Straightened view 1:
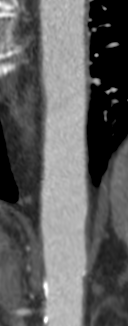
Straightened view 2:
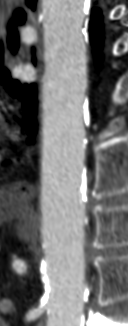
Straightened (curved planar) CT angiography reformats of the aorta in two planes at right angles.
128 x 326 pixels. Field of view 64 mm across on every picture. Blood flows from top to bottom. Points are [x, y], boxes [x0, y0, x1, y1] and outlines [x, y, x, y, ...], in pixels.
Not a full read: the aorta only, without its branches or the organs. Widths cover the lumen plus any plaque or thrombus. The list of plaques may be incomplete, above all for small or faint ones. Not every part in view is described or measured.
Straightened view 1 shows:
Aorta from the descending thoracic part to the abdominal part outline [41, 0, 87, 0, 88, 4, 82, 144, 89, 222, 80, 325, 43, 325, 49, 318, 42, 292, 47, 272, 41, 252, 40, 184, 45, 179, 46, 141]: single lumen, without aneurysm or stenosis, greatest width here about 23 mm. Non-calcified wall material: [44, 92]; [86, 232]. Wall calcification: [45, 286]; [45, 320].
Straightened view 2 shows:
Aorta from the descending thoracic part to the abdominal part outline [43, 0, 90, 0, 84, 92, 90, 123, 83, 157, 89, 197, 82, 244, 90, 296, 84, 325, 47, 325, 47, 314, 38, 310, 45, 257, 44, 72, 35, 13]: not aneurysmal, dissected or narrowed, greatest width here about 24 mm. Non-calcified wall material: [42, 51]. Wall calcification: [45, 297]; [83, 187]; [86, 7].
Summary:
No aneurysm, dissection or stenosis here. Atherosclerosis, with calcified plaque and non-calcified plaque or thrombus.